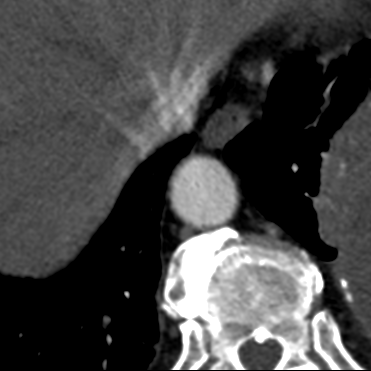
Axial CT angiogram image of the chest.
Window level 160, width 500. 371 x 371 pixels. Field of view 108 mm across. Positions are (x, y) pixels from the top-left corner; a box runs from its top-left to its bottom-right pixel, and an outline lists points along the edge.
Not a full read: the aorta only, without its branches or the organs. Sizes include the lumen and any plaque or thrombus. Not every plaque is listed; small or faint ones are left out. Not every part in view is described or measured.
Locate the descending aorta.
(172, 157)-(235, 230).
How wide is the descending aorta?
22 x 19 mm.
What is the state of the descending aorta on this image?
Single lumen, without aneurysm or stenosis.
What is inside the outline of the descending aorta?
Contrast-filled lumen: about 250 HU.